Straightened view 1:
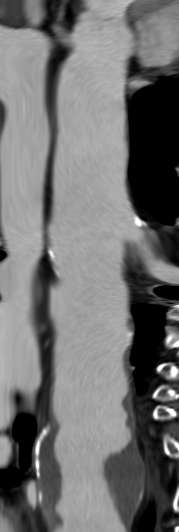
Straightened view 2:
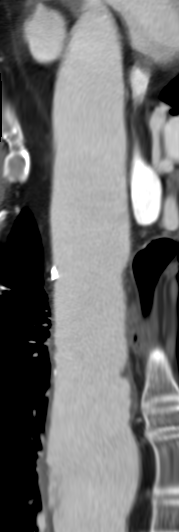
CT angiography: the aorta straightened along its center line, two perpendicular views.
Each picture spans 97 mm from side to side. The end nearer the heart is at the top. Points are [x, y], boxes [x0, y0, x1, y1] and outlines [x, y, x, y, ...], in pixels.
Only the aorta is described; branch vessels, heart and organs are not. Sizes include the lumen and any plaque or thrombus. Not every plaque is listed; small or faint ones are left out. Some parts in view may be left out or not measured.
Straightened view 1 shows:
Aorta from the ascending part to the arch outline [85, 0, 92, 1, 110, 56, 125, 78, 123, 182, 155, 260, 146, 263, 136, 242, 126, 240, 119, 272, 126, 308, 56, 308, 54, 297, 52, 310, 51, 289, 60, 279, 48, 252, 58, 88, 73, 52, 71, 34, 87, 10]: mild dilatation, up to about 42 mm wide on this picture. Calcified plaque: [51, 253]; [138, 222].
Aorta from the arch to the descending thoracic part [35, 298, 143, 531]: aneurysmal dilatation, greatest width here about 54 mm. Patent lumen: [90, 385], near 250 HU. Non-calcified wall material: [51, 388]; [51, 481]; [123, 473]. Calcified plaque: [37, 449].
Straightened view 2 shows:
Aorta from the ascending part to the arch [51, 0, 129, 321]: mild dilatation, greatest width here about 42 mm. Calcified plaque: [54, 275].
Aorta from the arch to the descending thoracic part [36, 304, 140, 531]: aneurysm, up to about 53 mm wide on this picture. Non-calcified wall material: [43, 472]; [51, 394].
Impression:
Mild dilatation of the ascending aorta and aortic arch. Aneurysm of the aortic arch and descending aorta. Calcified and non-calcified wall material.